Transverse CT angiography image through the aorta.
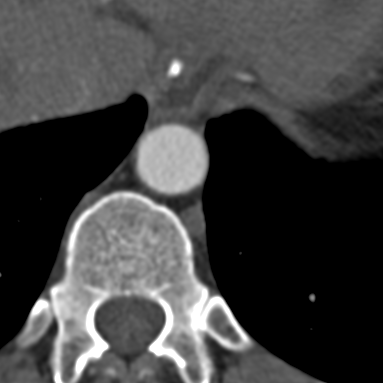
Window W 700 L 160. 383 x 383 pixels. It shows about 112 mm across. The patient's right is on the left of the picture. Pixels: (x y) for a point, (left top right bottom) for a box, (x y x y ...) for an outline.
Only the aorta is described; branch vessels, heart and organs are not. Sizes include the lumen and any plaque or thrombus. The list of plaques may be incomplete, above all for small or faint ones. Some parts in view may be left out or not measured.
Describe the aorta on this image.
Aorta outline (162 127 183 127 202 144 204 171 190 188 157 190 141 176 141 143): single lumen, without aneurysm or stenosis, 20 x 19 mm. Patent lumen: about 310 HU.